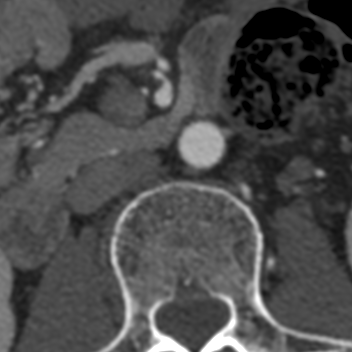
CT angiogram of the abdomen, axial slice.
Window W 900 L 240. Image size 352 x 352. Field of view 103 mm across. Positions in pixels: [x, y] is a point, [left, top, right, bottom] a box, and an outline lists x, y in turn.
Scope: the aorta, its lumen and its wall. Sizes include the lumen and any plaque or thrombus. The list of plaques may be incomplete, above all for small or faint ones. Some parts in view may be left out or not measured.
Aorta:
Abdominal aorta [180, 122, 223, 167]: unremarkable, 14 x 13 mm.
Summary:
Normal aorta here.